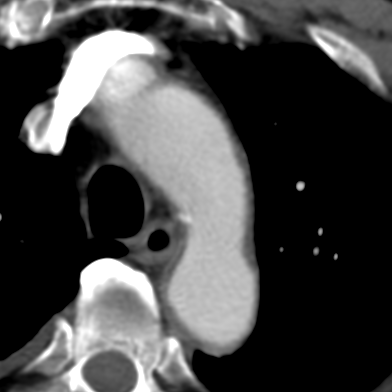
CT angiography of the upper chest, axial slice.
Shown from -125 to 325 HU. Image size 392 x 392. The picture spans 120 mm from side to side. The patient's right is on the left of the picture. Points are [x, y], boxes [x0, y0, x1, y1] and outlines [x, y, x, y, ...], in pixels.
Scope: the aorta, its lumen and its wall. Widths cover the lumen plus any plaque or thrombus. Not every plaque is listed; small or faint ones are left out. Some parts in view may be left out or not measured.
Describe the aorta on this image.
[{"segment": "aortic arch", "location": "outline [127, 55, 140, 55, 158, 86, 190, 92, 219, 119, 241, 171, 241, 250, 252, 274, 254, 300, 245, 331, 229, 342, 201, 338, 179, 318, 168, 298, 190, 226, 172, 195, 122, 143, 109, 108, 98, 97, 104, 76]", "finding": "not aneurysmal, dissected or narrowed", "size": "cut lengthwise, about 26 mm wide", "contrast-filled lumen": "about 210 HU"}]